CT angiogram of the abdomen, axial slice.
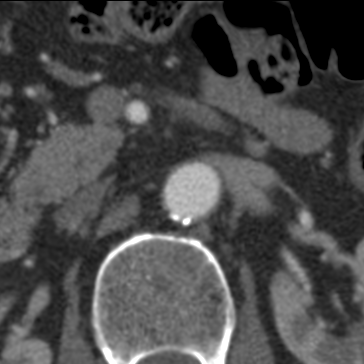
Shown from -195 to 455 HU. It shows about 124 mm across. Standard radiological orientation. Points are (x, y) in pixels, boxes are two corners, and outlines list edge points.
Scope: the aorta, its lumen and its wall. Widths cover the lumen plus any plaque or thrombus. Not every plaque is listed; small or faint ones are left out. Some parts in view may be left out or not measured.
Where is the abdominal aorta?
Outline (186, 165) (205, 165) (218, 181) (218, 197) (212, 211) (194, 221) (178, 221) (162, 198) (168, 175).
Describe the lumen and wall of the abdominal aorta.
Patent lumen: about 260 HU. Wall calcification: (186, 221), along the posterior wall.
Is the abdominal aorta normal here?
Not aneurysmal, dissected or narrowed.
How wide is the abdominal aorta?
20 x 19 mm.